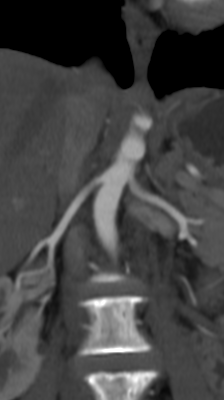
Coronal CT angiography reformat of the abdominal aorta.
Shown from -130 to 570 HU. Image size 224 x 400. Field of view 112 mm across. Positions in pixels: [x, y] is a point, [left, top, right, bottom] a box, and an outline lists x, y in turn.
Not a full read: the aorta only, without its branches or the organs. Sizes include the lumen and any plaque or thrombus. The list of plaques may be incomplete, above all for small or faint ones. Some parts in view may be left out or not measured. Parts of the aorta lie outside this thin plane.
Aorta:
Abdominal aorta outline [135, 115, 144, 115, 151, 125, 140, 131, 143, 155, 134, 163, 134, 185, 126, 183, 122, 187, 114, 215, 115, 247, 107, 247, 94, 218, 94, 200, 101, 187, 96, 179, 116, 161, 121, 144, 131, 130, 138, 129, 133, 123]: normal, only partly in this plane.
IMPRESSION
Normal aorta here.